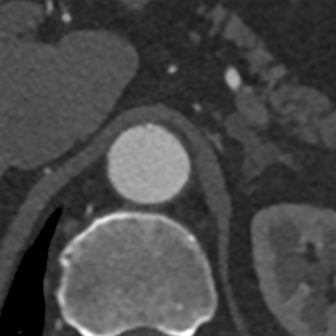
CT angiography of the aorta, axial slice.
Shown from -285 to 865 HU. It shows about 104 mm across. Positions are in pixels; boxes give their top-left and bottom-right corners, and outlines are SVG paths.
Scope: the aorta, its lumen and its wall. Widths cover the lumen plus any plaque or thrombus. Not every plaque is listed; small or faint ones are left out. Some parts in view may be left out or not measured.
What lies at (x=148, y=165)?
Patent lumen of the aorta.
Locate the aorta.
x1=110 y1=123 x2=187 y2=202.
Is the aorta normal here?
No aneurysm, dissection or stenosis.
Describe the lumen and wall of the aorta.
Patent lumen: about 440 HU.
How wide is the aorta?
25 x 23 mm.